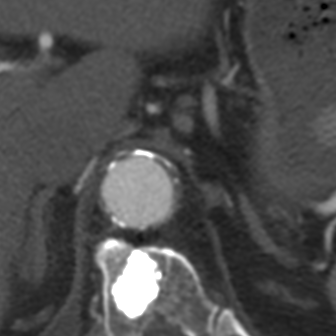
Transverse CT angiogram image through the aorta.
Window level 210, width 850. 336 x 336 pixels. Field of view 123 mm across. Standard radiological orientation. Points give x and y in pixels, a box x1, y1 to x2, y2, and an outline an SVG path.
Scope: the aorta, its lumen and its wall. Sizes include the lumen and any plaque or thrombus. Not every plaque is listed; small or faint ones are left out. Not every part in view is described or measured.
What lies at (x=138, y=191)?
Patent lumen of the aorta.
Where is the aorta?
x1=101 y1=149 x2=182 y2=232.
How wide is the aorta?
Diameter about 30 mm.
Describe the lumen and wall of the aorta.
Patent lumen: outline M127 157L146 158L166 172L168 183L172 186L171 203L162 219L133 227L125 219L109 212L110 208L104 202L103 184L108 174Z. Non-calcified plaque or thrombus: outline M178 186L182 188V199L175 215L165 225L151 230V224L169 213L172 189Z, along the left posterior wall. Wall calcification: (x=112, y=165), along the right anterior wall; (x=121, y=223), along the right posterior wall; (x=139, y=152), along the anterior wall.
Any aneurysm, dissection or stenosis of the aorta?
Mildly dilated; no dissection or stenosis.